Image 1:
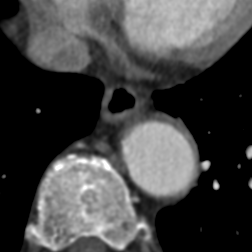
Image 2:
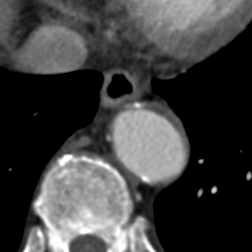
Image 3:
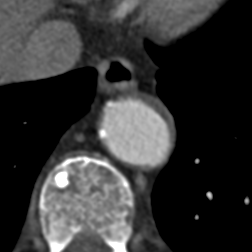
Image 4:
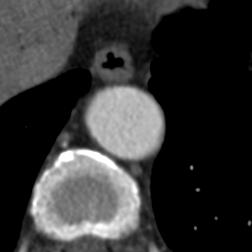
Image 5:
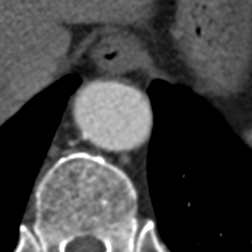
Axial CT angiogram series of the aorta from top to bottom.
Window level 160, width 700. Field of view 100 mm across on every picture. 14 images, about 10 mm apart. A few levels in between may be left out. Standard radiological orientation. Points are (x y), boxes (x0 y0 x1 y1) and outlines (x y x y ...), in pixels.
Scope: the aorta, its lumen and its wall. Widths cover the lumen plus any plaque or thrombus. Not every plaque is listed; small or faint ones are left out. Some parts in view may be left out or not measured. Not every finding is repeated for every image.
Image 5. Aorta (75 83 149 149): not aneurysmal, dissected or narrowed, about 28 mm across.
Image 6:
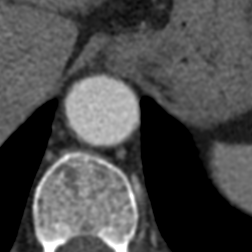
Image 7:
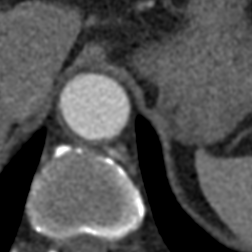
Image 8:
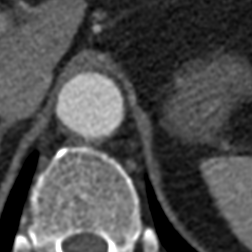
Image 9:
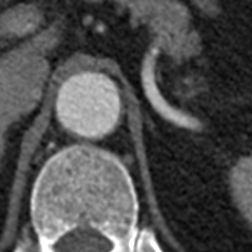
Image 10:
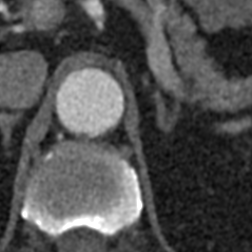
Image 7. Aorta (62 75 127 138): not aneurysmal, dissected or narrowed, diameter about 26 mm.
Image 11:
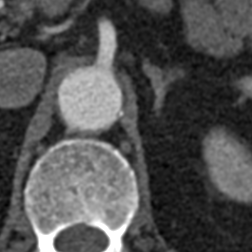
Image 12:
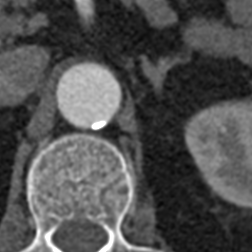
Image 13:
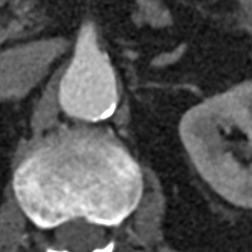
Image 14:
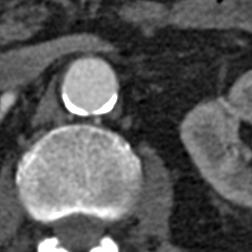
Image 11. Aorta (58 68 120 128): no aneurysm, dissection or stenosis, diameter about 25 mm.
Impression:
Mild dilatation of the aorta, seen on image 10. No dissection or stenosis on these images. Atherosclerosis, with calcified plaque and non-calcified plaque or thrombus.